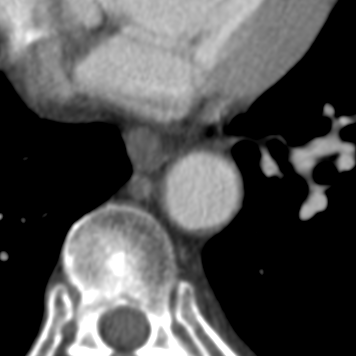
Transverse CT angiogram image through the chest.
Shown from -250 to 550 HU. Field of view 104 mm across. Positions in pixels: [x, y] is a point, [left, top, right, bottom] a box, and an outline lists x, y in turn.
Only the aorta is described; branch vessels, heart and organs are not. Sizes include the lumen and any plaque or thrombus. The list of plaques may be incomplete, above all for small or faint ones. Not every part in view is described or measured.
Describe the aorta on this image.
[{"segment": "descending aorta", "location": "[162, 153, 237, 233]", "finding": "not aneurysmal, dissected or narrowed", "size": "measuring 24 by 22 mm", "lumen": "about 310 HU"}]